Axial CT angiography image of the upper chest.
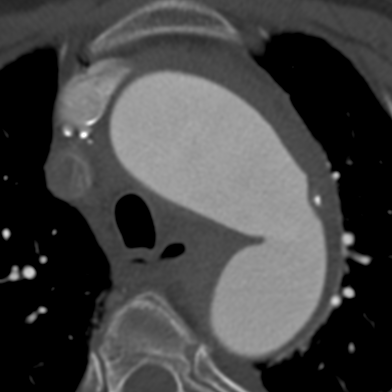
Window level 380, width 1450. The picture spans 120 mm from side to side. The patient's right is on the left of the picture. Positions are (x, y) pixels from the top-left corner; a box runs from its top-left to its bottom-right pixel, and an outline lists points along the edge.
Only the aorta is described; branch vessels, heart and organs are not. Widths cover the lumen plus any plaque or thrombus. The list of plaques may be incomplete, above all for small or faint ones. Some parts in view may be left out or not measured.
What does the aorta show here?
Aortic arch outline (145, 70) (202, 75) (244, 97) (277, 130) (308, 174) (310, 190) (323, 198) (323, 295) (312, 319) (272, 355) (228, 352) (206, 324) (214, 282) (247, 237) (154, 197) (122, 170) (111, 150) (114, 101): partly aneurysmal, seen along its length, about 40 mm in width. Patent lumen: near 530 HU. Calcified plaque: (317, 199).